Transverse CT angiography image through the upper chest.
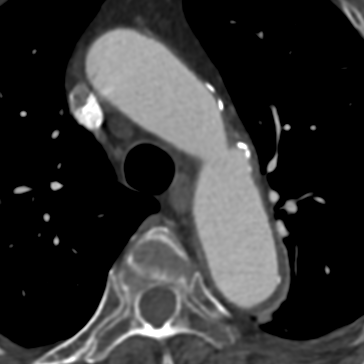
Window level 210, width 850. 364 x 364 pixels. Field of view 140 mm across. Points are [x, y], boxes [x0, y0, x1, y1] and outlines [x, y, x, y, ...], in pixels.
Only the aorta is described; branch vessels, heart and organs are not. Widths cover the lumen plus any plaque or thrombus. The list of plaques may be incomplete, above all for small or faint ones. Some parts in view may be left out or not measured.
FINDINGS
Aortic arch outline [116, 30, 134, 31, 154, 40, 195, 78, 208, 82, 224, 104, 224, 121, 250, 143, 285, 264, 283, 290, 272, 306, 234, 306, 202, 273, 193, 243, 202, 157, 146, 128, 105, 97, 90, 79, 90, 49, 106, 33]: no aneurysm, dissection or stenosis, seen along its length, about 32 mm in width. Lumen: about 340 HU. Non-calcified wall material: outline [194, 227, 197, 228, 208, 260, 212, 282, 204, 276, 198, 261, 193, 243]; outline [276, 287, 282, 291, 272, 306, 250, 308]; outline [260, 192, 269, 206, 283, 250, 284, 274, 277, 273, 272, 231, 261, 204]. Calcified plaque: [210, 87]; [220, 105]; [241, 145].
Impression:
No aneurysm, dissection or stenosis here. Atherosclerosis, with calcified and non-calcified wall material.